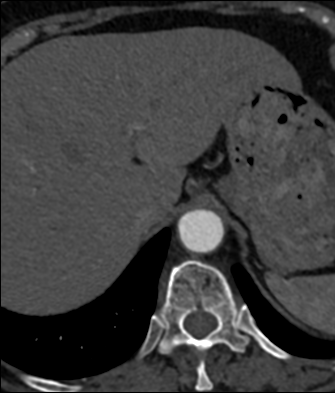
Transverse CT angiography image through the aorta.
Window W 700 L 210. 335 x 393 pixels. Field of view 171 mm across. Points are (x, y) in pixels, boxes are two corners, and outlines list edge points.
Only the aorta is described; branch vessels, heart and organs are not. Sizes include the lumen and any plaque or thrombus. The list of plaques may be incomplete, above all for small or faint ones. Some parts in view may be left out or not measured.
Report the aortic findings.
Aorta: outline (195, 210) (211, 211) (219, 217) (222, 223) (222, 237) (213, 249) (206, 252) (187, 248) (179, 236) (179, 219)
- finding: not aneurysmal, dissected or narrowed
- size: about 23 mm across